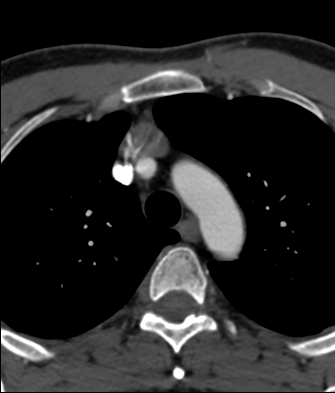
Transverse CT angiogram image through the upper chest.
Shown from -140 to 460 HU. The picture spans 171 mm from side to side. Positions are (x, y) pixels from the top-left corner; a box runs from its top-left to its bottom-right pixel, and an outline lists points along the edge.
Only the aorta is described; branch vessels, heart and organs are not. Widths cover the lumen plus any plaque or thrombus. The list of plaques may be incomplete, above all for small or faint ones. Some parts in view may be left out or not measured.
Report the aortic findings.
Aortic arch outline (185, 162) (190, 162) (209, 172) (223, 185) (231, 197) (241, 223) (239, 249) (232, 256) (215, 251) (208, 245) (200, 228) (198, 215) (177, 190) (173, 181) (173, 170) (177, 165): normal, seen along its length, about 21 mm in width.